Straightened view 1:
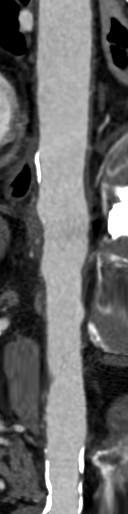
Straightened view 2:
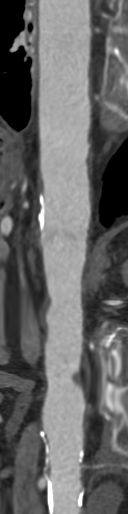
CT angiography: the aorta straightened along its center line, two perpendicular views.
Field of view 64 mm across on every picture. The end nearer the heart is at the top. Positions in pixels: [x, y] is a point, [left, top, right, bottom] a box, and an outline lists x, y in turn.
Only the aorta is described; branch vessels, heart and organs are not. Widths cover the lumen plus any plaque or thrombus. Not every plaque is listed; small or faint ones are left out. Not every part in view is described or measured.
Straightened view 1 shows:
Aorta from the descending thoracic part to the abdominal part: outline [40, 0, 88, 0, 89, 61, 95, 70, 87, 90, 93, 92, 87, 282, 79, 294, 85, 407, 79, 513, 42, 513, 49, 439, 41, 421, 55, 377, 48, 361, 48, 286, 39, 282, 45, 227, 32, 198, 40, 191]
- finding: single lumen, without aneurysm or stenosis
- size: up to about 26 mm wide on this picture
- non-calcified plaque or thrombus: outline [82, 264, 86, 267, 85, 277, 87, 279, 84, 293, 81, 292, 80, 284]; outline [87, 142, 91, 147, 88, 151, 91, 154, 87, 160, 90, 200, 88, 206, 84, 198, 82, 182]; outline [88, 97, 92, 99, 91, 112, 93, 113, 90, 121, 92, 133, 89, 139, 86, 137]
- wall calcification: [37, 163]; [47, 508]; [80, 503]; [81, 466]
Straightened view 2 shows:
Aorta from the descending thoracic part to the abdominal part: outline [40, 0, 88, 4, 92, 195, 79, 276, 81, 348, 71, 380, 86, 409, 78, 477, 83, 504, 77, 513, 49, 510, 41, 433, 52, 299, 46, 298, 51, 294, 38, 217]
- finding: not aneurysmal, dissected or narrowed
- size: greatest width here about 26 mm
- non-calcified plaque or thrombus: [40, 182]; [88, 160]
- wall calcification: [41, 218]; [42, 434]; [50, 496]
IMPRESSION
No aneurysm, dissection or stenosis here. Atherosclerosis, with calcified plaque and non-calcified plaque or thrombus.